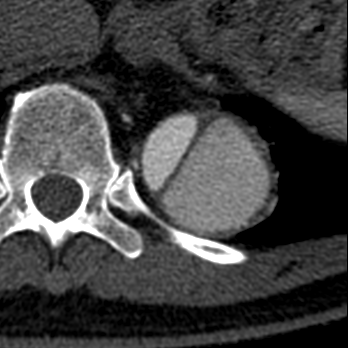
CT angiography of the aorta, axial slice.
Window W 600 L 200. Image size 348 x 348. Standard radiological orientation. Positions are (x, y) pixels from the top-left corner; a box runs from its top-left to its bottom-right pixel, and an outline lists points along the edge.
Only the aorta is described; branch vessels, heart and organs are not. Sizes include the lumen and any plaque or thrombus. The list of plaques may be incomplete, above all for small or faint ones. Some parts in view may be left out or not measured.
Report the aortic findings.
[{"segment": "aorta", "location": "(141, 112)-(269, 235)", "finding": "dissection", "true lumen": "(163, 152), on the right anterior side", "false lumen": "outline (222, 117) (230, 119) (260, 154) (269, 172) (269, 189) (262, 205) (239, 228) (199, 235) (176, 223) (164, 209) (162, 195) (178, 175) (183, 160) (199, 137) (213, 121), along the left posterior wall, near 210 HU"}]